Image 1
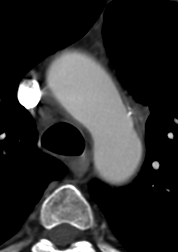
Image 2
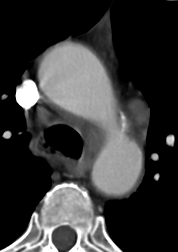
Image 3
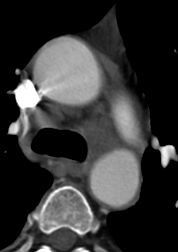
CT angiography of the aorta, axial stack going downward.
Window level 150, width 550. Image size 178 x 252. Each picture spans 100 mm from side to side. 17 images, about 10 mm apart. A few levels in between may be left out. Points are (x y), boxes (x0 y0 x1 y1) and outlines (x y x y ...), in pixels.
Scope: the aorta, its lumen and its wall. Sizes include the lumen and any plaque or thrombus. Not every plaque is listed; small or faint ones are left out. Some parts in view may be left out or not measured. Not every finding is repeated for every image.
Image 1. Aortic arch outline (67 53 82 54 98 65 113 84 122 105 129 109 129 125 140 143 140 155 133 170 122 180 107 179 100 172 94 159 94 138 92 133 62 105 48 86 51 66 56 59): single lumen, without aneurysm or stenosis, cut lengthwise, about 30 mm wide.
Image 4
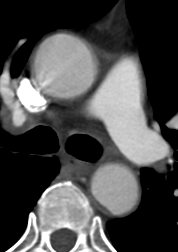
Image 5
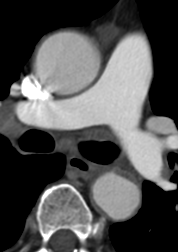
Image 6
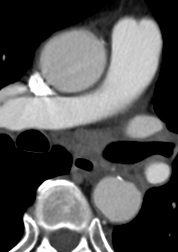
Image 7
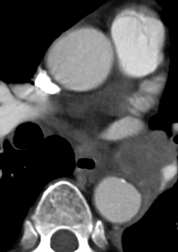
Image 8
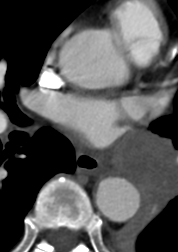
Image 6. Ascending aorta (41 31 104 92): slightly wide (borderline), with no dissection or stenosis, about 35 mm across. Descending thoracic aorta (92 173 140 220): not aneurysmal, dissected or narrowed, about 27 mm across. Non-calcified wall material: (126 178), on the left anterior side. Calcified plaque: (119 178), on the anterior side.
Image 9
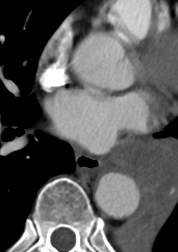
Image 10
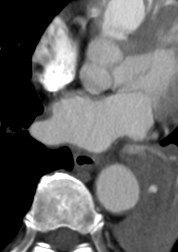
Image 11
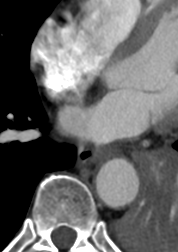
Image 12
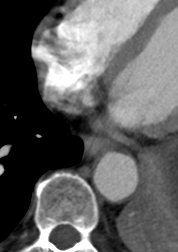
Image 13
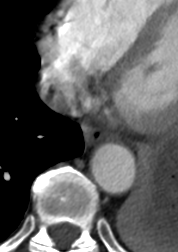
Image 11. Descending thoracic aorta (97 159 138 205): no aneurysm, dissection or stenosis, diameter about 25 mm.
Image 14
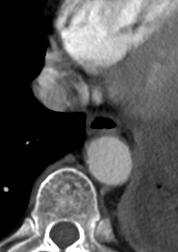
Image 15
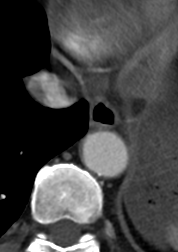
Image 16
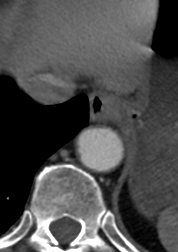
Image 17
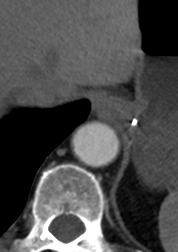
Image 15. Descending thoracic aorta (84 132 126 175): no aneurysm, dissection or stenosis, about 25 mm across.
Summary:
Mild dilatation of the descending thoracic aorta, seen on image 3. Borderline calibre of the ascending aorta, seen from images 3 to 7. No dissection or stenosis on these images. Atherosclerosis, with calcified plaque and non-calcified plaque or thrombus.